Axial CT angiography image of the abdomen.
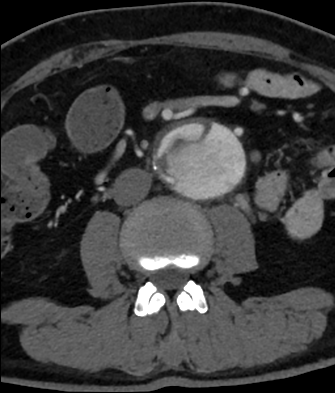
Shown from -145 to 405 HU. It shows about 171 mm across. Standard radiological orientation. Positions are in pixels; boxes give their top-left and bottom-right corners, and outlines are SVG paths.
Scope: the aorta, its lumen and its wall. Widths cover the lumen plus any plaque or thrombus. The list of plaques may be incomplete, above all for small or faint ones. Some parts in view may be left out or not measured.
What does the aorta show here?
Abdominal aorta x1=152 y1=123 x2=244 y2=198: dissection, with two lumens, about 39 mm wide, cut at a slant. True lumen: (x=194, y=131), on the right anterior side, about 200 HU. False lumen: (x=213, y=166), on the left posterior side, about 190 HU.